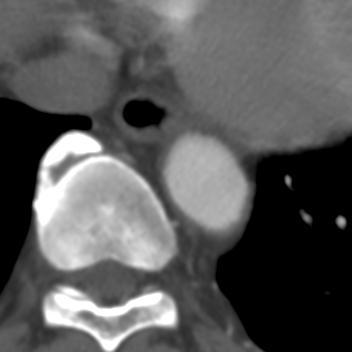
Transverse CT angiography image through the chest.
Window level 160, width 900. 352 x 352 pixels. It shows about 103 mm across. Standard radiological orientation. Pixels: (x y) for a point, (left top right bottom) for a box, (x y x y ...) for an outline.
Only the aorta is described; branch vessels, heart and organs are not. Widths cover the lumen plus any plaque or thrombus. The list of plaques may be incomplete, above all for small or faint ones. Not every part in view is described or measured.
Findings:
Descending aorta outline (187 141 219 148 243 181 238 211 222 225 207 225 197 219 172 194 168 167 177 149): no aneurysm, dissection or stenosis, short axis about 20 mm (oblique cut).
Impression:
No aneurysm, dissection or stenosis here.